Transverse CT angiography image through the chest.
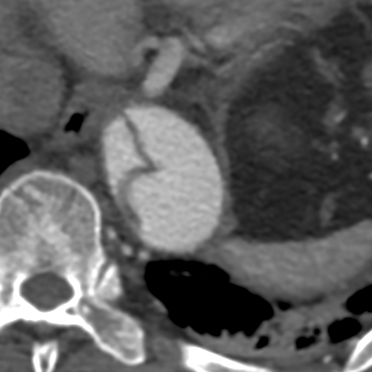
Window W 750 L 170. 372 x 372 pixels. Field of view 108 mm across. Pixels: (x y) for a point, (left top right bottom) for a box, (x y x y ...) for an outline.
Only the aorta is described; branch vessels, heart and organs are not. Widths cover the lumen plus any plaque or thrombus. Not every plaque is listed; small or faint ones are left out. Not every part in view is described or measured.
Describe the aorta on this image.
Descending thoracic aorta (106 108 220 247): dissected, with a true and a false lumen, about 30 mm wide, cut at a slant. True lumen: outline (116 119 123 120 132 136 135 154 123 178 112 186 106 166 106 129), on the right anterior side; outline (131 108 155 108 146 132 140 132 129 118), on the anterior side. False lumen: outline (158 109 185 122 204 141 220 175 220 212 210 231 192 247 150 245 140 235 142 221 129 201 131 182 161 168 147 155 143 141), along the left posterior wall, about 320 HU.